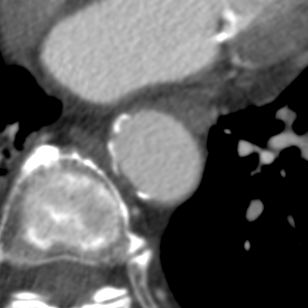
CT angiogram of the chest, axial slice.
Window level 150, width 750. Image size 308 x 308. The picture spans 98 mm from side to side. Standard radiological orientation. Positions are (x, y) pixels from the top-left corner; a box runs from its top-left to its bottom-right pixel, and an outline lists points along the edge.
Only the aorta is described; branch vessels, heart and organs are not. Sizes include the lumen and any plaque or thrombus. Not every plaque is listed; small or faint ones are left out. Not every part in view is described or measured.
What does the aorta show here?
Descending aorta (107, 110)-(199, 200): no aneurysm, dissection or stenosis, short axis about 26 mm (oblique cut). Wall calcification: (116, 127), on the right side; (142, 195), on the posterior side.